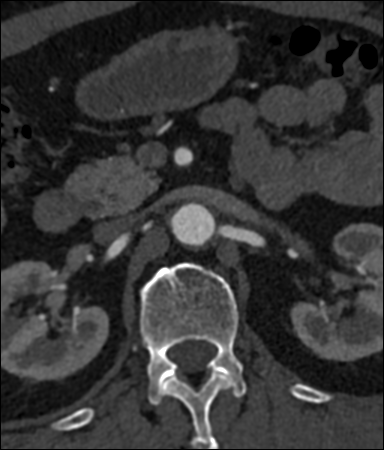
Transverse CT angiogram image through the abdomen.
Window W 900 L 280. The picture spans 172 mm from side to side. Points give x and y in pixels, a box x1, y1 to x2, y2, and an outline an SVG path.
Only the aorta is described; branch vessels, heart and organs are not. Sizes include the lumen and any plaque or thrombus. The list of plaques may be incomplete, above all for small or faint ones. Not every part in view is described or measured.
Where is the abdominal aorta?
x1=168 y1=204 x2=216 y2=251.
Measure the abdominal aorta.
Diameter about 21 mm.
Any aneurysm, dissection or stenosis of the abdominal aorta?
Single lumen, without aneurysm or stenosis.
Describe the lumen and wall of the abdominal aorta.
Patent lumen: about 400 HU.